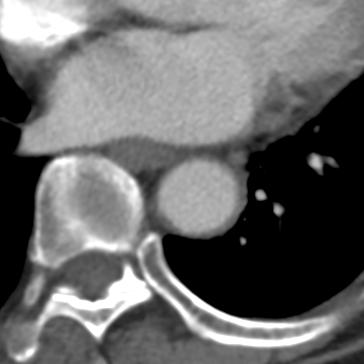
Transverse CT angiography image through the chest.
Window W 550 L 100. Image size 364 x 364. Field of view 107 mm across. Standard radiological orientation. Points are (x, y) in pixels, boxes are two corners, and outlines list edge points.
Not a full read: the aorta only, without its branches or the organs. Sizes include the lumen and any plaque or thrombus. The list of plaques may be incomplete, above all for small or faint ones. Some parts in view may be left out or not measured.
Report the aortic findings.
Descending aorta: (155, 157)-(243, 236)
- finding: single lumen, without aneurysm or stenosis
- size: 27 x 23 mm
- contrast-filled lumen: (198, 196)
- non-calcified wall material: outline (221, 161) (236, 169) (243, 179) (241, 210) (223, 230) (220, 225) (235, 206) (235, 183) (218, 166), on the left side, about 70 HU